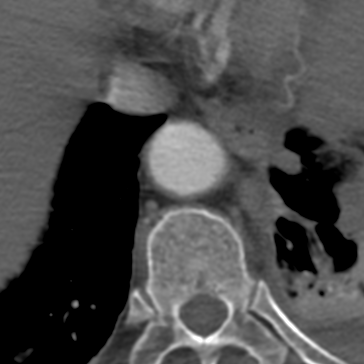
Axial CT angiogram image of the aorta.
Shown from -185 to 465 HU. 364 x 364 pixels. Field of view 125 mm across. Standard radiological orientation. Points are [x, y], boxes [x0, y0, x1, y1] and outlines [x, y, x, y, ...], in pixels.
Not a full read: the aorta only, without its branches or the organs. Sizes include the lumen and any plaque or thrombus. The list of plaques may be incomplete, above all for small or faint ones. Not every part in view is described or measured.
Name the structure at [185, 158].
Patent lumen of the aorta.
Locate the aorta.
[145, 123, 228, 196].
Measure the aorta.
29 x 25 mm.
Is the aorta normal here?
Not aneurysmal, dissected or narrowed.
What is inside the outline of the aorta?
Patent lumen: about 250 HU.